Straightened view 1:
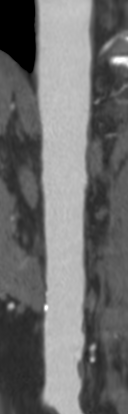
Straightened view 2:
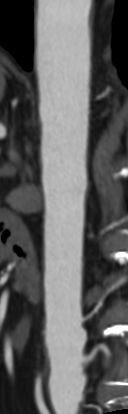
CT angiogram: the aorta straightened along its center line, two perpendicular views.
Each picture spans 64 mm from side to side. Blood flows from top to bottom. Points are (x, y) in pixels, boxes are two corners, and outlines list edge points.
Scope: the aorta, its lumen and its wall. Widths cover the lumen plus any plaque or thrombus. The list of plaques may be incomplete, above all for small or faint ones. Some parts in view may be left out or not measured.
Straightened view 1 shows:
Aorta from the descending thoracic part to the abdominal part (36, 0)-(93, 413): not aneurysmal, dissected or narrowed, greatest width here about 27 mm. Wall calcification: (46, 307).
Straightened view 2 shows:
Aorta from the descending thoracic part to the abdominal part (36, 0)-(92, 413): not aneurysmal, dissected or narrowed, up to about 28 mm wide on this picture.
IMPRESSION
No aneurysm, dissection or stenosis here. Atherosclerosis, with aortic wall calcification.